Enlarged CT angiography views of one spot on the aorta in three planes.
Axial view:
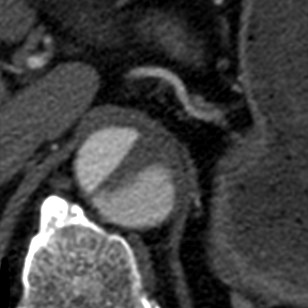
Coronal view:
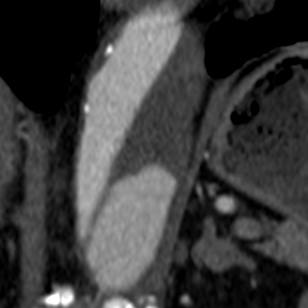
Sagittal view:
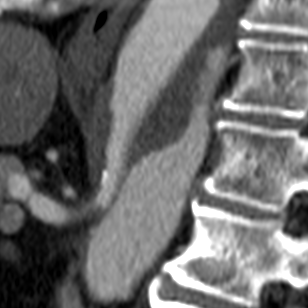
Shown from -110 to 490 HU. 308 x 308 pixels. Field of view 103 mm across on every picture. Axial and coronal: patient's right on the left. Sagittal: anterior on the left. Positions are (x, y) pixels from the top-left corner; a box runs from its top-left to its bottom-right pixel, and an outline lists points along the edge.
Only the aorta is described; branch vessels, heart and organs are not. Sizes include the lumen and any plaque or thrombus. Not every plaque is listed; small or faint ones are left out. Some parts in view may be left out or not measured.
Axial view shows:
Aorta outline (110, 126) (149, 130) (163, 138) (177, 154) (181, 162) (179, 197) (161, 221) (143, 225) (116, 223) (86, 197) (76, 177) (78, 150) (90, 134): dissected, with a true and a false lumen, measuring 37 by 32 mm. True lumen: outline (110, 126) (133, 128) (139, 136) (109, 178) (92, 193) (87, 193) (76, 177) (78, 150) (90, 134), on the right anterior side. False lumen: outline (150, 166) (166, 170) (167, 178) (163, 181) (173, 186) (171, 209) (167, 215) (161, 221) (150, 217) (143, 225) (110, 221) (94, 204) (94, 198) (100, 192) (104, 192) (106, 198) (134, 184) (138, 174), on the posterior side, near 230 HU. Non-calcified wall material: outline (143, 130) (157, 134) (173, 148) (181, 162) (181, 187) (175, 189) (170, 183) (167, 169) (150, 165) (137, 174) (134, 183) (112, 193) (99, 191) (98, 186) (110, 178), on the left anterior side, about 60 HU.
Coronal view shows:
Aorta from the descending thoracic part to the abdominal part outline (162, 4) (176, 7) (181, 22) (195, 23) (190, 29) (199, 40) (192, 44) (201, 45) (198, 55) (205, 60) (189, 160) (173, 184) (151, 260) (128, 287) (101, 287) (78, 234) (76, 166) (88, 99) (82, 90) (102, 42) (134, 15): dissection, up to about 36 mm wide on this picture. True lumen: (132, 67). False lumen: (126, 219), about 230 HU. Non-calcified wall material: (99, 60); (162, 128).
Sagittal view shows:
Aorta from the descending thoracic part to the abdominal part outline (148, 0) (237, 0) (231, 23) (239, 26) (225, 40) (229, 56) (211, 89) (203, 154) (167, 241) (131, 281) (124, 297) (96, 297) (85, 269) (96, 228) (86, 213) (108, 175) (106, 145) (111, 129) (106, 112) (116, 68) (112, 62) (120, 53) (130, 18): dissected, with a true and a false lumen, up to about 34 mm wide on this picture. True lumen: (157, 45). False lumen: (150, 197); (217, 58). Non-calcified wall material: (167, 119).
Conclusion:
Dissection of the descending aorta and abdominal aorta.